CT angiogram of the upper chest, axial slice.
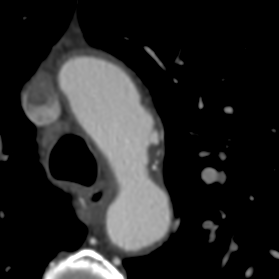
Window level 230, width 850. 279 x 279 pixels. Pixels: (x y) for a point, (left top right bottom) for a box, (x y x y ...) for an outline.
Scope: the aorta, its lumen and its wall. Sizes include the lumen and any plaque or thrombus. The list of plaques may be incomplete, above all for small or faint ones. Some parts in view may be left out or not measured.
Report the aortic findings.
Aortic arch outline (89 56 108 60 129 79 138 105 150 119 152 137 145 146 143 174 166 199 168 222 161 236 143 245 118 245 111 238 109 208 121 194 116 166 61 100 63 68): no aneurysm, dissection or stenosis. Contrast-filled lumen: near 360 HU.